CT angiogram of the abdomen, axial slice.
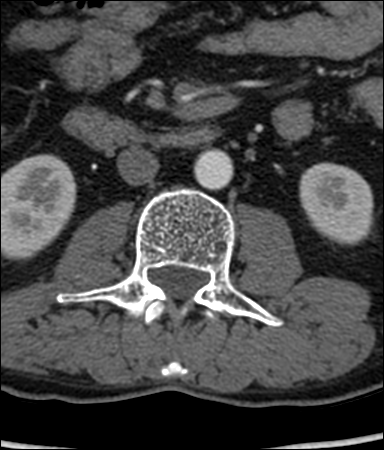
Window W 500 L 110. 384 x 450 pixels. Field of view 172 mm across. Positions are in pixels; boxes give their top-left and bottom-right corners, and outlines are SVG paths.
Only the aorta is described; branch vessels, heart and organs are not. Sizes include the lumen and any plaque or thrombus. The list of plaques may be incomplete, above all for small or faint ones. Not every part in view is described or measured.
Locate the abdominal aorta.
x1=195 y1=152 x2=231 y2=188.
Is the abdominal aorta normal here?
No aneurysm, dissection or stenosis.
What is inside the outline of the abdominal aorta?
Contrast-filled lumen: about 220 HU.
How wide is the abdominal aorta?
About 17 mm across.